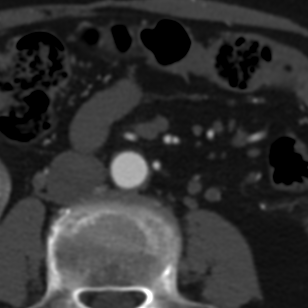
Transverse CT angiography image through the abdomen.
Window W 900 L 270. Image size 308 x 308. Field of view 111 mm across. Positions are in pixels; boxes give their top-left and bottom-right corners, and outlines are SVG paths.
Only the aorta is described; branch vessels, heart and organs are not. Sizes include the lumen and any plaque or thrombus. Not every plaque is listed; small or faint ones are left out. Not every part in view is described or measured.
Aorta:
Abdominal aorta x1=111 y1=151 x2=149 y2=190: not aneurysmal, dissected or narrowed, about 14 mm across.
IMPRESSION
No aneurysm, dissection or stenosis here.